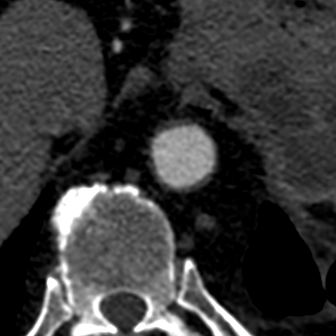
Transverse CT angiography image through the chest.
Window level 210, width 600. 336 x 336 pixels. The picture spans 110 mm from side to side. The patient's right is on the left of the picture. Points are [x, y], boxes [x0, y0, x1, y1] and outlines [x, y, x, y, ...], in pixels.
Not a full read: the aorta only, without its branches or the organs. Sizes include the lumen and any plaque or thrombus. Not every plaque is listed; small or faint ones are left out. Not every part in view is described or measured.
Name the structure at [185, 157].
Patent lumen of the descending thoracic aorta.
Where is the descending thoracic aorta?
[154, 122, 212, 184].
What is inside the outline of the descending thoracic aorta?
Patent lumen: about 280 HU. Non-calcified wall material: [170, 126], on the anterior side, about 70 HU.
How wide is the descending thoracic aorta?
About 20 mm across.
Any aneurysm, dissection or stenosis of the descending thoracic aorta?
No aneurysm, dissection or stenosis.